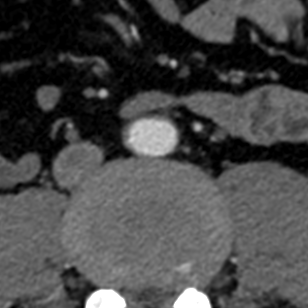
CT angiogram of the abdomen, axial slice.
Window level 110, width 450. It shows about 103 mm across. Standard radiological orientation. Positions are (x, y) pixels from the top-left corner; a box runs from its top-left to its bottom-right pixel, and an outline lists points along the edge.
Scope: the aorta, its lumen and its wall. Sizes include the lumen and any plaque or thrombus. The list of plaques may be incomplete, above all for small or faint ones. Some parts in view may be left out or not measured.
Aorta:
Abdominal aorta (130, 119)-(175, 154): no aneurysm, dissection or stenosis, about 12 mm wide, cut at a slant.
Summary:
No aneurysm, dissection or stenosis here.